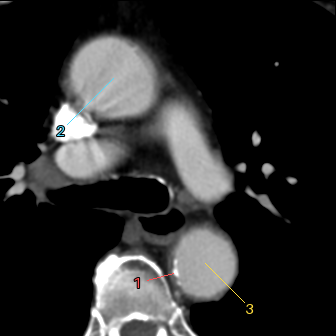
Axial CT angiography image of the chest.
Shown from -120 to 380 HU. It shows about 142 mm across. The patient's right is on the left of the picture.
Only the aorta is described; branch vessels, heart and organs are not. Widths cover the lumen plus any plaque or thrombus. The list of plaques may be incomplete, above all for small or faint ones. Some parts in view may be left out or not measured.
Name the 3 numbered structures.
1. Wall calcification in the descending aorta.
2. Contrast-filled lumen of the ascending aorta.
3. Contrast-filled lumen of the descending aorta.
Borderline calibre of the ascending aorta. Calcified plaque and non-calcified plaque or thrombus.